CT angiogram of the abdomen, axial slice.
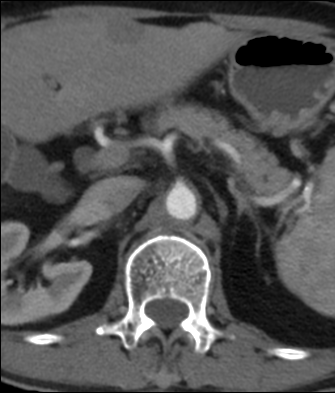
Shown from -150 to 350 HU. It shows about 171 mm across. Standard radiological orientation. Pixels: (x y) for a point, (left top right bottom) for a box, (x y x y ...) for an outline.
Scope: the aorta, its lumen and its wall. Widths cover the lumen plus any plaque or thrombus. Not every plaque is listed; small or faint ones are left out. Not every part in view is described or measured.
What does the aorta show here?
Abdominal aorta: (166 186 194 218)
- finding: single lumen, without aneurysm or stenosis
- size: measuring 17 by 15 mm